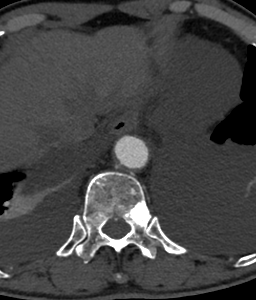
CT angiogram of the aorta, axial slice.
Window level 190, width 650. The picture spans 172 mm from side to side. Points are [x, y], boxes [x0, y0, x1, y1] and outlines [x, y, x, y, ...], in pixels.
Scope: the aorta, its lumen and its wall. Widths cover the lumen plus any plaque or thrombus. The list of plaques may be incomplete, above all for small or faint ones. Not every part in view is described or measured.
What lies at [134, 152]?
Patent lumen of the aorta.
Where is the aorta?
[113, 134, 149, 170].
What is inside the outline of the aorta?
Patent lumen: outline [124, 137, 138, 139, 146, 148, 146, 159, 142, 165, 130, 167, 122, 163, 117, 156, 115, 151, 116, 145], about 300 HU. Non-calcified wall material: [118, 162], along the right posterior wall.
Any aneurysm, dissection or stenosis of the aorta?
Not aneurysmal, dissected or narrowed.
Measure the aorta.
Measuring 25 by 25 mm.